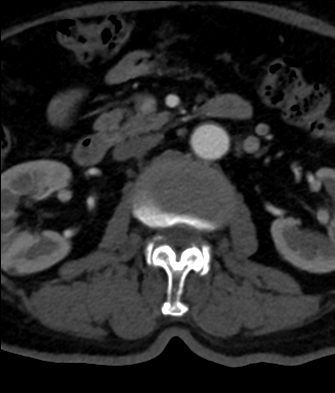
Axial CT angiogram image of the abdomen.
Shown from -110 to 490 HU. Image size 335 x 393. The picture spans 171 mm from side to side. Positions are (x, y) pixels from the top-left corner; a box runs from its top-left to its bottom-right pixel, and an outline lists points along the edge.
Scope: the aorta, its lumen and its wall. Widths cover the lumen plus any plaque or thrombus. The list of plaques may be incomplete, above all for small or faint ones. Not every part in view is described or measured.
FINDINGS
Abdominal aorta (193, 126)-(227, 158): single lumen, without aneurysm or stenosis, measuring 18 by 17 mm.
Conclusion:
No aneurysm, dissection or stenosis here.